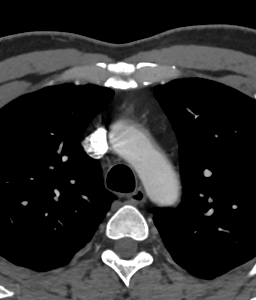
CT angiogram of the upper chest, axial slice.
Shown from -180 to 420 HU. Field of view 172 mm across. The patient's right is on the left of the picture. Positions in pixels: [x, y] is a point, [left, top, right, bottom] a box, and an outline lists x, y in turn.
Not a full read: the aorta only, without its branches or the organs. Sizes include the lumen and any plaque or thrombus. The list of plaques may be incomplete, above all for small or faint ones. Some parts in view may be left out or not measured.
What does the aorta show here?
Aortic arch outline [116, 124, 132, 127, 142, 133, 170, 167, 176, 180, 176, 197, 171, 203, 161, 203, 154, 200, 147, 193, 143, 181, 135, 167, 112, 147, 110, 133]: single lumen, without aneurysm or stenosis, seen along its length, about 21 mm in width.